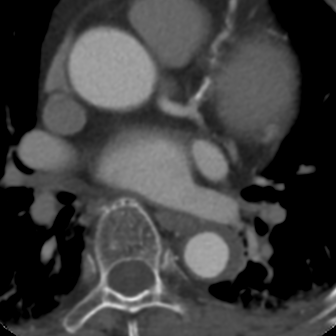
Transverse CT angiogram image through the chest.
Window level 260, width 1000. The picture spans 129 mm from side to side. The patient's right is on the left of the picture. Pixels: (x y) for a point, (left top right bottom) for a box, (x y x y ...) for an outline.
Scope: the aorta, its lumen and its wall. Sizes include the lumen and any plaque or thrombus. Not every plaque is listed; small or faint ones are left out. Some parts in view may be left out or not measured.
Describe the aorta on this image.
Ascending aorta (68 28 154 109): not aneurysmal, dissected or narrowed, diameter about 33 mm.
Descending thoracic aorta (183 223 241 280): single lumen, without aneurysm or stenosis, about 22 mm across. Lumen: (207 253), about 390 HU. Non-calcified plaque or thrombus: (231 240), on the left anterior side, near 50 HU.